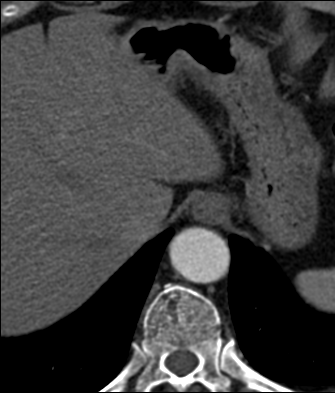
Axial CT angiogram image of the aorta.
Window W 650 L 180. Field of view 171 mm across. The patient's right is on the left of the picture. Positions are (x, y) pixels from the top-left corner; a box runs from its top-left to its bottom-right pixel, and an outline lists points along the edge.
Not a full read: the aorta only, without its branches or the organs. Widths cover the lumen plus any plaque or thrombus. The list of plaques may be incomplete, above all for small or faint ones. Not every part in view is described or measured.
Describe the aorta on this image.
Aorta (172, 229)-(227, 281): single lumen, without aneurysm or stenosis, about 28 mm across.